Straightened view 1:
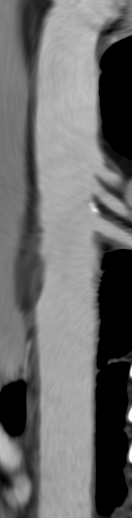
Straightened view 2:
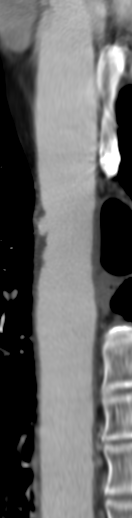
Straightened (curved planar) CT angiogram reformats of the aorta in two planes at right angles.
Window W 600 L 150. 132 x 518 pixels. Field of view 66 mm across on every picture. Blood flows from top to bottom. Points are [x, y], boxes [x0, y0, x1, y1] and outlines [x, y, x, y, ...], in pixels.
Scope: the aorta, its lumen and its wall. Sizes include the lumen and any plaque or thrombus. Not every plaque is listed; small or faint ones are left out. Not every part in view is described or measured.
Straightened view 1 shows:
Aorta from the ascending part to the descending thoracic part outline [55, 0, 78, 0, 97, 29, 95, 139, 104, 169, 97, 181, 101, 192, 93, 199, 103, 226, 93, 231, 91, 241, 95, 256, 90, 281, 94, 293, 90, 517, 40, 517, 42, 385, 36, 308, 45, 283, 36, 112, 41, 42]: not aneurysmal, dissected or narrowed, greatest width here about 32 mm. Calcified plaque: [94, 209].
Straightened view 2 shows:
Aorta from the ascending part to the descending thoracic part outline [50, 0, 101, 0, 106, 9, 102, 30, 94, 31, 91, 36, 96, 71, 97, 143, 89, 252, 96, 312, 90, 360, 93, 415, 91, 517, 43, 517, 41, 511, 42, 373, 37, 330, 40, 281, 35, 260, 41, 190, 35, 107, 41, 20]: single lumen, without aneurysm or stenosis, greatest width here about 30 mm. Non-calcified wall material: [41, 213]; [41, 248].
Conclusion:
No aneurysm, dissection or stenosis here. Calcified plaque and non-calcified plaque or thrombus.